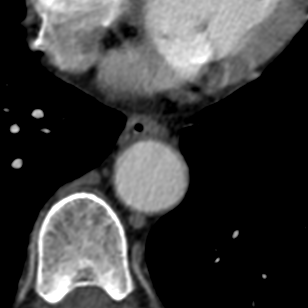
CT angiography of the chest, axial slice.
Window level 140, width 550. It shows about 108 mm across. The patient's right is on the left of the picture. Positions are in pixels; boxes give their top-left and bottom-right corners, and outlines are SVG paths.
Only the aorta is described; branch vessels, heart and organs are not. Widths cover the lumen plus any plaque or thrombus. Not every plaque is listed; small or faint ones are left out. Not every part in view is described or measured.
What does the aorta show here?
Descending aorta: outline M138 143H157L179 153L186 162V186L171 205L138 209L116 191L114 163Z
- finding: no aneurysm, dissection or stenosis
- size: measuring 26 by 23 mm
- lumen: about 230 HU